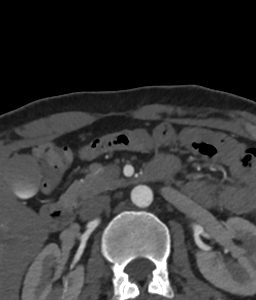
Axial CT angiogram image of the abdomen.
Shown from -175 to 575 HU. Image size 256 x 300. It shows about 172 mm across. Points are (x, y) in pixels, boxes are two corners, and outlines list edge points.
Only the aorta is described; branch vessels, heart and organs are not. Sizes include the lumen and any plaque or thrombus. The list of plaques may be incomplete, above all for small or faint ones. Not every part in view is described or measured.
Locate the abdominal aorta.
(131, 185)-(152, 206).
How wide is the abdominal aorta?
About 14 mm across.
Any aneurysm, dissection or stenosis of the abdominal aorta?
Not aneurysmal, dissected or narrowed.
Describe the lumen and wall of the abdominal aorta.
Lumen: near 360 HU.